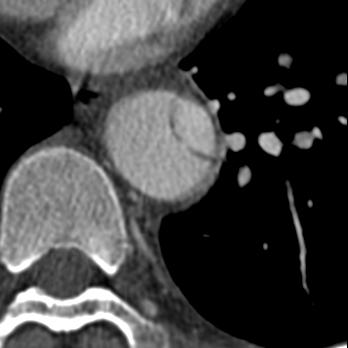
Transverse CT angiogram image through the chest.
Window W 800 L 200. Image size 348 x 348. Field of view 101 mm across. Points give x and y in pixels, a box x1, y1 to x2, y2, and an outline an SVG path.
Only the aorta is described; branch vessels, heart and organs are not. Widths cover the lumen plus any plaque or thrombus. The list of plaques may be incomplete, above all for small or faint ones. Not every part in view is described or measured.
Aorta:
Descending aorta outline M148 91H167L190 100L211 121L213 154L207 170L188 191L172 198L151 196L132 184L116 166L109 145L113 113L126 100Z: dissected, with a true and a false lumen, 32 x 30 mm. True lumen: (x=193, y=124), on the left anterior side, about 340 HU. False lumen: (x=151, y=155), near 290 HU.
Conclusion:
Dissection of the descending aorta.